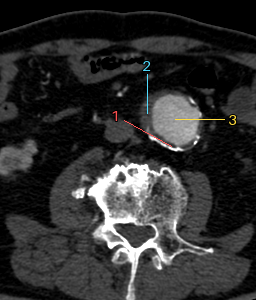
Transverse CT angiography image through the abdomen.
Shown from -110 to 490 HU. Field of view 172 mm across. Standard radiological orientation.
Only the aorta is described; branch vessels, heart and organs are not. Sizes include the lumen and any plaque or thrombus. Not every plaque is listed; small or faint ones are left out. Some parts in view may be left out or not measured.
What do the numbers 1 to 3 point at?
1. Calcified plaque in the abdominal aorta.
2. Non-calcified wall material in the abdominal aorta.
3. Contrast-filled lumen of the abdominal aorta.
Aneurysm of the abdominal aorta. Calcified plaque and non-calcified plaque or thrombus.